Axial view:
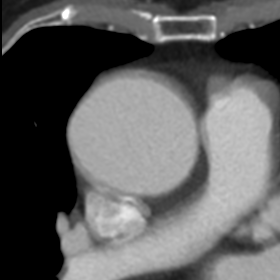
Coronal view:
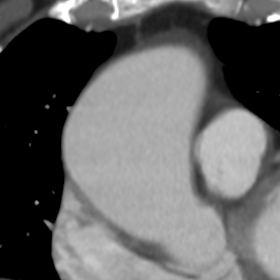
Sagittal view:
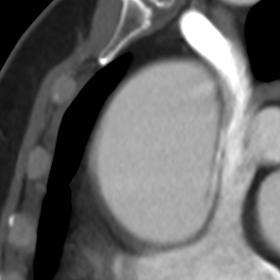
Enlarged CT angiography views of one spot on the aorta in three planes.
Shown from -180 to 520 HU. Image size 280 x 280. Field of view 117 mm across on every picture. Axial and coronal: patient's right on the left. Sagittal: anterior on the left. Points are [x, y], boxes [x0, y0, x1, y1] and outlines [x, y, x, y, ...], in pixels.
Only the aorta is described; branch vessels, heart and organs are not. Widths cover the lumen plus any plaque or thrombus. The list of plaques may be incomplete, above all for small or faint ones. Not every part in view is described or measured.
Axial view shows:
Proximal ascending aorta: [70, 77, 197, 193]
- finding: aneurysm
- size: about 48 mm wide, cut at a slant
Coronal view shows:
Ascending aorta: [64, 46, 204, 194]
- finding: aneurysm
- size: greatest width here about 50 mm
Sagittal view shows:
Ascending aorta: [97, 62, 218, 204]
- finding: aneurysmal dilatation
- size: greatest width here about 46 mm
IMPRESSION
Aneurysm of the ascending aorta.